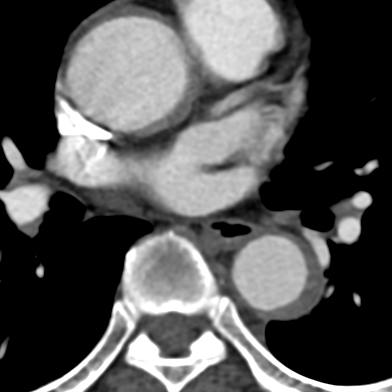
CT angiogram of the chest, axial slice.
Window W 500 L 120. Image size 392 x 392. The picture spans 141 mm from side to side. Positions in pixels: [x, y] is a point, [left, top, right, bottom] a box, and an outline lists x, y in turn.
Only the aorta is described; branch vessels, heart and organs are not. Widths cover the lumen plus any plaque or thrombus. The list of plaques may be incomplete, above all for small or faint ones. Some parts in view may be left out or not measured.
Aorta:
Proximal ascending aorta [67, 17, 186, 130]: mild dilatation, diameter about 42 mm. Contrast-filled lumen: near 240 HU.
Descending aorta [233, 232, 320, 318]: mildly dilated, 32 x 30 mm. Contrast-filled lumen: outline [266, 235, 284, 237, 295, 245, 306, 270, 302, 290, 296, 298, 271, 309, 254, 307, 233, 280, 235, 261, 241, 251], about 230 HU. Non-calcified wall material: outline [290, 234, 305, 239, 317, 253, 320, 285, 317, 297, 305, 311, 293, 317, 272, 317, 268, 314, 270, 310, 299, 296, 308, 272, 301, 251, 288, 238], on the left side.
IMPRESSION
Mild dilatation of the proximal ascending aorta and descending aorta. Atherosclerosis, with non-calcified plaque or thrombus.